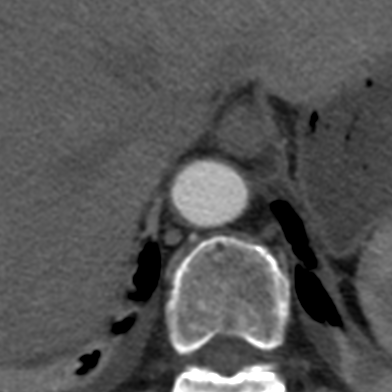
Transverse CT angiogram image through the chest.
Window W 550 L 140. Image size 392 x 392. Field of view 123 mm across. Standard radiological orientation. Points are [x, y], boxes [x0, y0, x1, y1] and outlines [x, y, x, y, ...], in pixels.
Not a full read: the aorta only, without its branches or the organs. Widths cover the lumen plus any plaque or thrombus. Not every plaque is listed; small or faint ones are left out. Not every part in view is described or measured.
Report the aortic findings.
Descending thoracic aorta [171, 160, 247, 228]: no aneurysm, dissection or stenosis, measuring 24 by 21 mm. Patent lumen: near 250 HU.